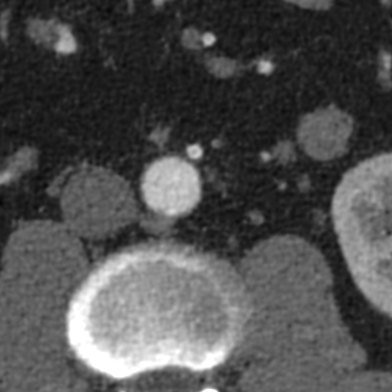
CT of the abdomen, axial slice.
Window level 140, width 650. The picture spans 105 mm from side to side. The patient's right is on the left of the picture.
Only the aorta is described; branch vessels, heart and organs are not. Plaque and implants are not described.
In view: abdominal aorta.
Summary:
Arterial phase. Attenuation in the aorta is near 300 HU. Normal aorta.